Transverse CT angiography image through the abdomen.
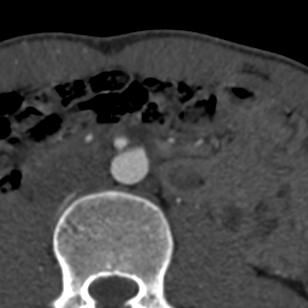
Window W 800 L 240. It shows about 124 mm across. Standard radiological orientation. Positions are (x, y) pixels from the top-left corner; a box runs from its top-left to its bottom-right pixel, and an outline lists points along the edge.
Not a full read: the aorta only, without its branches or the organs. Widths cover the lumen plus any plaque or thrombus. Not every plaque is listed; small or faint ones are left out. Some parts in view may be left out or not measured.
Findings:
Abdominal aorta outline (127, 151) (141, 151) (148, 162) (146, 172) (136, 182) (121, 182) (112, 173) (112, 161): unremarkable, measuring 15 by 13 mm.
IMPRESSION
Normal aorta here.